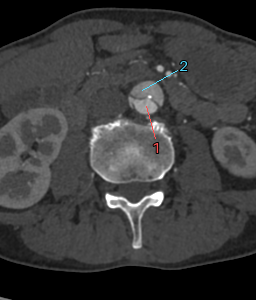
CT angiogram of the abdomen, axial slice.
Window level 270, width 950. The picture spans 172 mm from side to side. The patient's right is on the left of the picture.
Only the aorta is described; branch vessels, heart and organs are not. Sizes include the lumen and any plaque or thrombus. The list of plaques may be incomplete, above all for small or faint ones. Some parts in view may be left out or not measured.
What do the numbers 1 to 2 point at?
1. True lumen of the abdominal aorta.
2. False lumen of the abdominal aorta.
Dissection of the abdominal aorta. Aortic wall calcification.